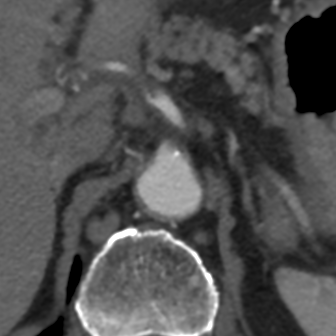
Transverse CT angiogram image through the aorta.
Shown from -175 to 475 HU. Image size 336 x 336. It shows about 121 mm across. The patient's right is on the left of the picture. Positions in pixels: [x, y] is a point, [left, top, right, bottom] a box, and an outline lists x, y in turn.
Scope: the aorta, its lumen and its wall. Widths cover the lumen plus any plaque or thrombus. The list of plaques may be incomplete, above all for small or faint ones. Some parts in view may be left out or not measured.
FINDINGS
Aorta outline [171, 155, 181, 155, 189, 163, 202, 189, 198, 205, 183, 217, 155, 213, 138, 195, 138, 179, 147, 166, 157, 156]: single lumen, without aneurysm or stenosis, diameter about 23 mm.
Summary:
No aneurysm, dissection or stenosis here.